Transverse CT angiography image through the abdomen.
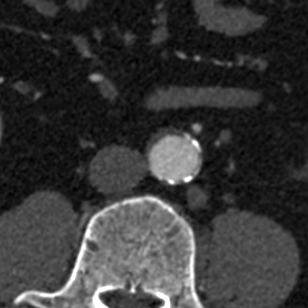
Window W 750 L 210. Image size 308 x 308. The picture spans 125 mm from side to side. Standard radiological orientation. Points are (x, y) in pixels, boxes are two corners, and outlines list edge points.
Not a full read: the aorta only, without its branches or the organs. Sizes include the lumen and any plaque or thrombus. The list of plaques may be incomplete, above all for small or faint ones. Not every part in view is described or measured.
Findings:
Abdominal aorta (145, 128)-(204, 183): no aneurysm, dissection or stenosis, measuring 25 by 22 mm. Lumen: (173, 156), about 310 HU. Non-calcified wall material: outline (163, 128) (180, 128) (186, 133) (183, 137) (167, 135) (159, 140) (149, 151) (147, 163) (145, 148) (155, 131), along the right anterior wall. Calcified plaque: (187, 179), along the posterior wall; (195, 143), on the left side.
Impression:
No aneurysm, dissection or stenosis here. Atherosclerosis, with calcified plaque and non-calcified plaque or thrombus.